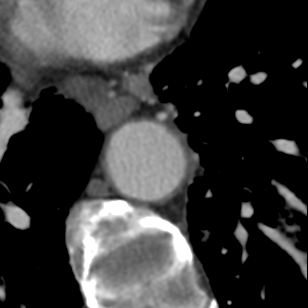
CT angiography of the chest, axial slice.
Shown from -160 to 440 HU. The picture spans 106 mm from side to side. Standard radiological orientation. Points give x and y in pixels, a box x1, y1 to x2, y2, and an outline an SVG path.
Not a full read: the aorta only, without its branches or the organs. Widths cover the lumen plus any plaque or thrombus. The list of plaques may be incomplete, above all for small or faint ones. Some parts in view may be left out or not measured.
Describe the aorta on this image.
Descending aorta x1=110 y1=122 x2=183 y2=199: not aneurysmal, dissected or narrowed, diameter about 26 mm. Lumen: near 220 HU.